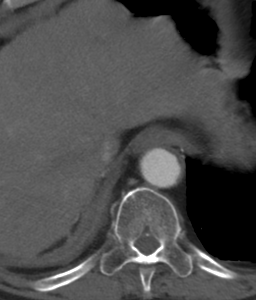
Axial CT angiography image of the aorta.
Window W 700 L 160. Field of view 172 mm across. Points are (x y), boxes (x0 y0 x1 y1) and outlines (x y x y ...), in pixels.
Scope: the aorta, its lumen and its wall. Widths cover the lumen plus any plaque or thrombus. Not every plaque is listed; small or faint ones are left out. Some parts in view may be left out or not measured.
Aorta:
Aorta outline (155 147 166 148 177 153 182 158 185 165 185 173 182 180 177 185 170 188 162 188 148 182 143 177 140 170 141 159 148 150): single lumen, without aneurysm or stenosis, diameter about 29 mm. Patent lumen: outline (154 149 162 149 175 157 179 172 173 183 159 186 151 183 143 174 143 158 148 152), near 260 HU. Non-calcified wall material: (182 166), on the left side, about 30 HU.
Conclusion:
No aneurysm, dissection or stenosis here. Non-calcified plaque or thrombus.